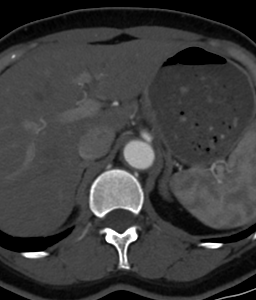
Transverse CT angiography image through the abdomen.
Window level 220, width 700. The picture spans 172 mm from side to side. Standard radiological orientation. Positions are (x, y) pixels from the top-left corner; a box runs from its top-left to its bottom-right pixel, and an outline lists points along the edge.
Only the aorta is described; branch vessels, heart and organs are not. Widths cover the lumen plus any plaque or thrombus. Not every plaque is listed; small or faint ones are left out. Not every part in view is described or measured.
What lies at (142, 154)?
Lumen of the abdominal aorta.
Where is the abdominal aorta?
(124, 141)-(153, 168).
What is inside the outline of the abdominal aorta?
Lumen: about 340 HU.
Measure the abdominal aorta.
Diameter about 20 mm.
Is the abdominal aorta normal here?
No aneurysm, dissection or stenosis.